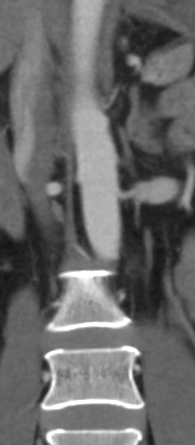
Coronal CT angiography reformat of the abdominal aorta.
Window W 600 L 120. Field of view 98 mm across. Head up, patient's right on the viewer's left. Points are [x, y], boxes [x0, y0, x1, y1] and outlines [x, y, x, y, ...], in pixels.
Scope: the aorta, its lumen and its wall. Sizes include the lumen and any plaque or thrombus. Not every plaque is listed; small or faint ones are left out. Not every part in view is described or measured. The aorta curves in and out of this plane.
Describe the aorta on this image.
Aorta from the descending thoracic part to the diaphragm outline [76, 0, 101, 0, 89, 48, 89, 69, 86, 71, 80, 71, 78, 51, 75, 47, 78, 43, 76, 41, 75, 18, 78, 7]: unremarkable, cut off-center by this plane.
Aorta from the diaphragm to the abdominal part outline [82, 92, 88, 93, 85, 97, 94, 102, 94, 106, 104, 117, 105, 134, 111, 143, 114, 155, 117, 237, 112, 257, 106, 257, 98, 251, 88, 230, 84, 187, 78, 173, 80, 163, 75, 128, 75, 112, 77, 104, 82, 100, 80, 97]: normal, cut off-center by this plane.